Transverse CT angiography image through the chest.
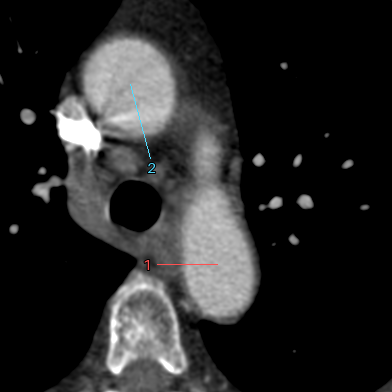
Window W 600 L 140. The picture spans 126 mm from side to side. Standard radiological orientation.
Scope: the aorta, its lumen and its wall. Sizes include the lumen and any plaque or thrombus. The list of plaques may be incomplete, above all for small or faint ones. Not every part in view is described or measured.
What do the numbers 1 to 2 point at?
1. Lumen of the descending thoracic aorta.
2. Lumen of the ascending aorta.
No aneurysm, dissection or stenosis here. Atherosclerosis, with non-calcified plaque or thrombus.